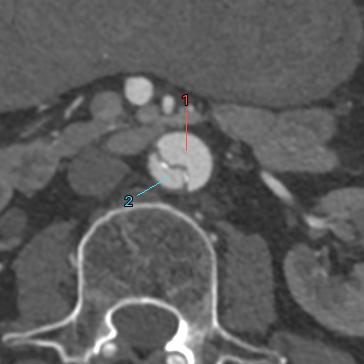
Transverse CT angiogram image through the abdomen.
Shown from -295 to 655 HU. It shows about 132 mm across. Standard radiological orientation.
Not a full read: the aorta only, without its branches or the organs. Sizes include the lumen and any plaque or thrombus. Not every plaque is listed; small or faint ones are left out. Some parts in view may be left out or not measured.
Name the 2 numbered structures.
1. False lumen of the abdominal aorta.
2. True lumen of the abdominal aorta.
Dissection of the abdominal aorta. Calcified plaque.